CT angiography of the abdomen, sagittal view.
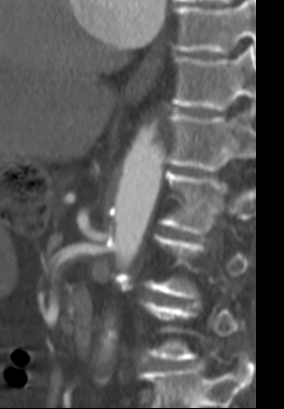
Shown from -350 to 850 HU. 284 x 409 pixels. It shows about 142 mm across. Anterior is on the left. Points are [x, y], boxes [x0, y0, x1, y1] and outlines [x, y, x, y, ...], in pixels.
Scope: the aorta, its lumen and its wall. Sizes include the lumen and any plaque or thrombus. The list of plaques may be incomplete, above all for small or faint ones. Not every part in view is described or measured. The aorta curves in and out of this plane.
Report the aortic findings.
Aorta from the diaphragm to the abdominal part outline [148, 117, 170, 120, 170, 145, 160, 147, 161, 191, 137, 247, 141, 255, 125, 269, 131, 287, 119, 291, 113, 283, 117, 267, 110, 265, 117, 257, 105, 246, 115, 223, 108, 211, 122, 165]: no aneurysm, dissection or stenosis, cut off-center by this plane. Lumen: outline [153, 123, 152, 143, 158, 143, 165, 156, 160, 165, 160, 186, 137, 251, 128, 265, 121, 268, 117, 254, 112, 250, 117, 242, 107, 235, 116, 232, 113, 217, 117, 215, 114, 202, 118, 182, 133, 142, 142, 127]. Non-calcified plaque or thrombus: outline [148, 117, 167, 117, 169, 119, 171, 126, 169, 137, 166, 139, 167, 146, 162, 146, 157, 141, 153, 142, 156, 122, 153, 121, 149, 125, 142, 123], near 50 HU. Calcified plaque: [109, 243]; [112, 211]; [122, 278].